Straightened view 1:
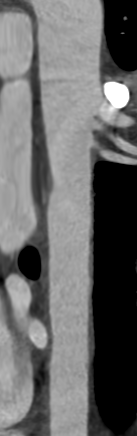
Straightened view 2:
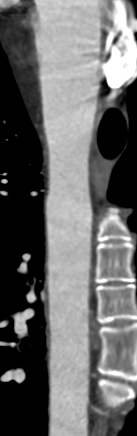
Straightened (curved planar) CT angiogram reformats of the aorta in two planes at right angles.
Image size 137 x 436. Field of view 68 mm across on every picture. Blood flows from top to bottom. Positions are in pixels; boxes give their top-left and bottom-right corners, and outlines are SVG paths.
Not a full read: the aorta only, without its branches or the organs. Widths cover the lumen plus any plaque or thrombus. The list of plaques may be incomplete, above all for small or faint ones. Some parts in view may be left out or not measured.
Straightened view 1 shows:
Aorta from the ascending part to the descending thoracic part outline M28 0H99L101 5L98 80L112 108L91 132L93 142L100 147L91 146L89 150L86 435H51L50 432L53 335L47 210L53 181L41 100L39 25Z: not aneurysmal, dissected or narrowed, greatest width here about 32 mm.
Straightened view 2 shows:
Aorta from the ascending part to the descending thoracic part x1=33 y1=0 x2=102 y2=435: not aneurysmal, dissected or narrowed, up to about 32 mm wide on this picture.
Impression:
No aneurysm, dissection or stenosis here.